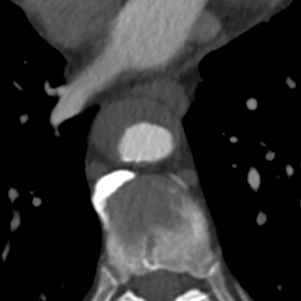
Axial CT angiography image of the chest.
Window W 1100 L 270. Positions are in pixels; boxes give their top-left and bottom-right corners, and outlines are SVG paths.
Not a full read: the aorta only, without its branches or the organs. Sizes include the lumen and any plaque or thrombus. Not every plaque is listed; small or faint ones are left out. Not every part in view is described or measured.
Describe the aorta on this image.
Descending thoracic aorta x1=99 y1=99 x2=172 y2=162: dissected, with a true and a false lumen. True lumen: outline M141 122L162 126L170 134L172 150L167 155L157 160L136 161L120 151L125 131Z, on the left posterior side, near 500 HU. False lumen: (x=123, y=117), along the right anterior wall, about 50 HU. Calcified plaque: (x=126, y=158), along the posterior wall.